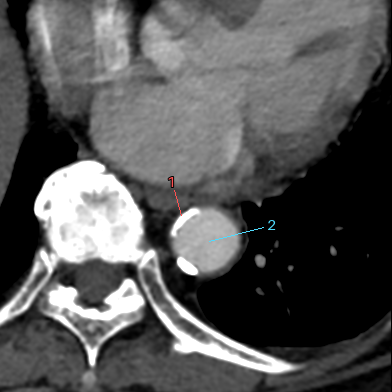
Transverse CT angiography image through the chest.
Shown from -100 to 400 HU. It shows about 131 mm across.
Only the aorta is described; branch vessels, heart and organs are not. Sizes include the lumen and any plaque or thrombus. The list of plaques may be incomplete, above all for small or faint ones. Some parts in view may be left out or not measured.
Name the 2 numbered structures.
1. Wall calcification in the descending aorta.
2. Lumen of the descending aorta.
No aneurysm, dissection or stenosis here. Atherosclerosis, with calcified plaque.